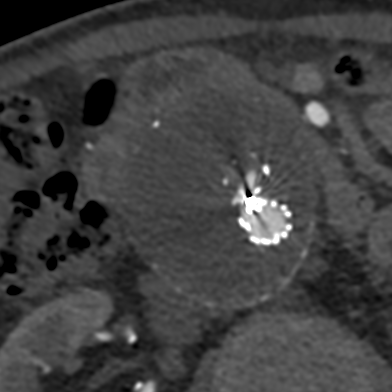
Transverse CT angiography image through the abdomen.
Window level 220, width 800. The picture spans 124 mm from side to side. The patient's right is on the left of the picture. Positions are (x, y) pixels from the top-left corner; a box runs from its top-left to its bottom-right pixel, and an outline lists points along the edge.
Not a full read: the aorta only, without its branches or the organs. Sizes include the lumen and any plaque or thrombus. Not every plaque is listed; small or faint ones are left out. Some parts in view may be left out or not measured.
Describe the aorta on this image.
Abdominal aorta: (121, 90)-(319, 307)
- finding: aneurysmal
- size: measuring 70 by 62 mm
- lumen: outline (266, 199) (271, 200) (272, 206) (286, 210) (286, 230) (276, 233) (273, 239) (249, 237) (251, 226) (240, 215) (246, 212) (258, 217), on the left posterior side, near 380 HU
- non-calcified plaque or thrombus: (178, 214), nearly circumferential
Bright stent struts ring the lumen.